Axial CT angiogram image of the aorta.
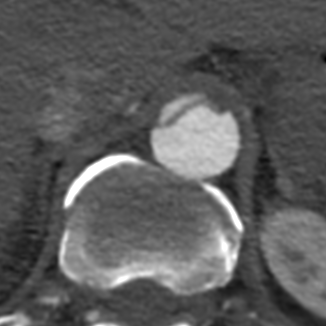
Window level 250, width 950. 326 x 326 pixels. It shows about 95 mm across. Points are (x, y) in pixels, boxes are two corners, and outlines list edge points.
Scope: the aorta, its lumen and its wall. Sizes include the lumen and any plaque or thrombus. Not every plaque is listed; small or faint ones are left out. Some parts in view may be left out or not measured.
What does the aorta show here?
Aorta outline (182, 96) (197, 96) (213, 112) (229, 114) (239, 134) (232, 163) (204, 180) (173, 173) (152, 149) (152, 131) (161, 111): dissected, with a true and a false lumen, about 25 mm across. True lumen: (173, 108), on the right anterior side, about 390 HU. False lumen: (200, 144), near 500 HU.